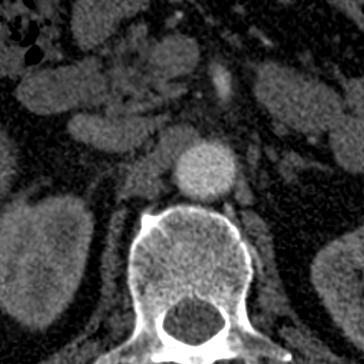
CT angiography of the aorta, axial slice.
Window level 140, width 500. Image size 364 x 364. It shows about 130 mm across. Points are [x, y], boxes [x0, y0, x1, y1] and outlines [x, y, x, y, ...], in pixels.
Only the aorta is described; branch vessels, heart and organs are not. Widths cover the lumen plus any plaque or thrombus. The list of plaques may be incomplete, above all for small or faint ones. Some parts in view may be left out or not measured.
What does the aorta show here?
Aorta [179, 146, 232, 193]: not aneurysmal, dissected or narrowed, measuring 20 by 17 mm.